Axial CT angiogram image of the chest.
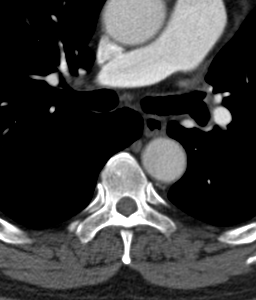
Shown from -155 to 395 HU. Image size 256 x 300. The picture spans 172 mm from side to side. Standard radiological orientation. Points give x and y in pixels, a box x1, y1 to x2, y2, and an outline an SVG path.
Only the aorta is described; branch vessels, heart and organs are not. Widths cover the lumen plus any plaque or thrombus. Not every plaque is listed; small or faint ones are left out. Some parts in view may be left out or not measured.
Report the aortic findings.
Ascending aorta: x1=103 y1=0 x2=164 y2=44
- finding: no dissection or stenosis seen; the true width is hard to judge on this cut
- size: partly outside the picture
- contrast-filled lumen: about 230 HU
Descending aorta: x1=143 y1=139 x2=184 y2=181
- finding: not aneurysmal, dissected or narrowed
- size: 30 x 27 mm